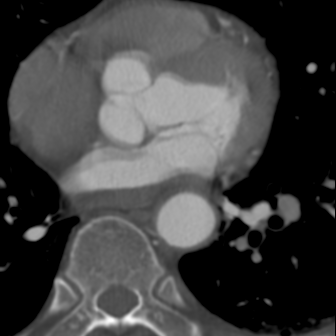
CT angiography of the chest, axial slice.
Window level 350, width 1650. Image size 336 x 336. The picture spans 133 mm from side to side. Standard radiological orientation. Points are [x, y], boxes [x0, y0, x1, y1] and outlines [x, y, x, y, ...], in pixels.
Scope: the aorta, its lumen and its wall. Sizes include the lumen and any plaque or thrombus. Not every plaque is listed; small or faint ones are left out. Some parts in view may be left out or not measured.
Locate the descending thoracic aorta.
[157, 192, 215, 247].
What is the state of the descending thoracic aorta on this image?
Single lumen, without aneurysm or stenosis.
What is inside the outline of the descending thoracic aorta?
Lumen: near 610 HU.
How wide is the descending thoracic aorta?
Measuring 24 by 22 mm.